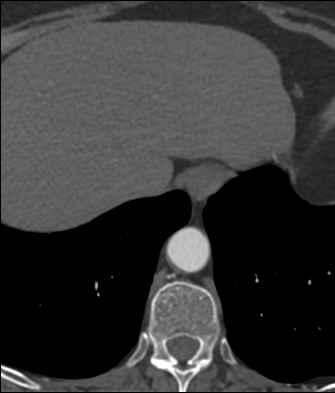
CT angiography of the aorta, axial slice.
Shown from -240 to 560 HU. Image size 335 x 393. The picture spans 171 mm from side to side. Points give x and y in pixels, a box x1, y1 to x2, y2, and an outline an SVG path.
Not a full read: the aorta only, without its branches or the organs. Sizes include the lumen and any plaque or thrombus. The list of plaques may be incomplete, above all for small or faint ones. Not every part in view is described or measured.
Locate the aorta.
x1=168 y1=228 x2=207 y2=270.
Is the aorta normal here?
Not aneurysmal, dissected or narrowed.
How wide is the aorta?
Diameter about 21 mm.
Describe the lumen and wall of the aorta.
Lumen: about 360 HU.